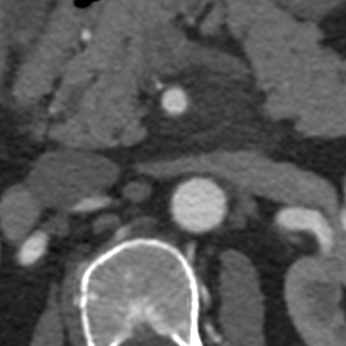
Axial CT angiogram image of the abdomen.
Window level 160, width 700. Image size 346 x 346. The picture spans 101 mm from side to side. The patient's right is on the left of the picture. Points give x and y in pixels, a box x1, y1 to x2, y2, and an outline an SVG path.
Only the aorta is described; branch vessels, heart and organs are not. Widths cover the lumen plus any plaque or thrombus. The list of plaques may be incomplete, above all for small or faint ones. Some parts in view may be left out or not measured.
Findings:
Abdominal aorta x1=173 y1=181 x2=223 y2=230: no aneurysm, dissection or stenosis, about 15 mm across. Contrast-filled lumen: about 320 HU.
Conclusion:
No aneurysm, dissection or stenosis here.